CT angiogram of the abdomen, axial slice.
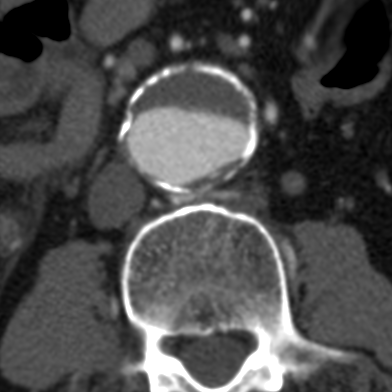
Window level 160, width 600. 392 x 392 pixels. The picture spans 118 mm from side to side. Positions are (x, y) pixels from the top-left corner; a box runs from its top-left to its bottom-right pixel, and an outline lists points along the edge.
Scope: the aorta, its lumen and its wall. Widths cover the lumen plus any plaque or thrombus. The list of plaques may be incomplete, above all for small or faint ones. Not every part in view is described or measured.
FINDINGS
Abdominal aorta (119, 59)-(258, 194): aneurysm, 41 x 40 mm. Lumen: (177, 145), on the right posterior side. Non-calcified plaque or thrombus: outline (178, 59) (208, 59) (212, 65) (198, 71) (184, 67) (162, 76) (154, 74), on the anterior side; (204, 179), on the posterior side; outline (195, 75) (239, 90) (249, 113) (247, 124) (175, 107) (139, 111) (139, 105) (154, 90), on the anterior side. Wall calcification: (125, 127).
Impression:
Aneurysm of the abdominal aorta. Calcified plaque and non-calcified plaque or thrombus.